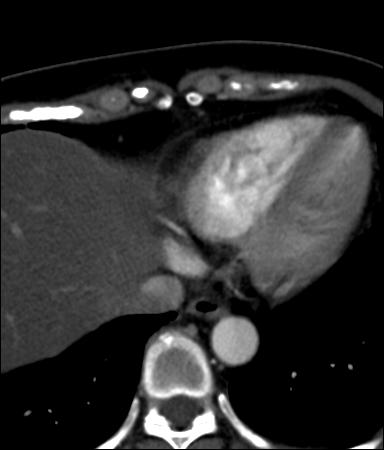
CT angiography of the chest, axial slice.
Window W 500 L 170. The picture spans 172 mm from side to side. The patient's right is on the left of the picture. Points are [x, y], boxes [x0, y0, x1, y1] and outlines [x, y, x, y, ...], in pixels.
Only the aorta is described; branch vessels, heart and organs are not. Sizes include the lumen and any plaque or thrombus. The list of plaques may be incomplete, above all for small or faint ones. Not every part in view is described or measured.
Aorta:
Descending aorta [213, 318, 255, 363]: normal, measuring 21 by 19 mm.
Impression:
Normal aorta here.